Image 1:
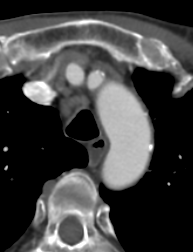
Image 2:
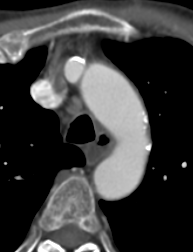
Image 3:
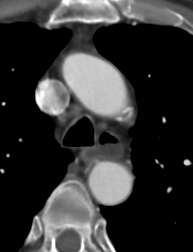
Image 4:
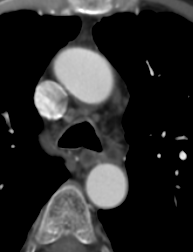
Axial CT angiography series of the aorta from top to bottom.
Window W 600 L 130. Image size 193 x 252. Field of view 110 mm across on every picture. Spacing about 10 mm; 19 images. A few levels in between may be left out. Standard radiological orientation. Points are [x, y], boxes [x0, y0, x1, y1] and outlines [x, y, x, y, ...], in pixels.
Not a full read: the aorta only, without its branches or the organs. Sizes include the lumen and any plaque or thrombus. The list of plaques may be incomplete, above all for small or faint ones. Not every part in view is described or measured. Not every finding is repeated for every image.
Image 2. Aortic arch outline [71, 59, 101, 64, 118, 73, 128, 83, 147, 115, 146, 138, 150, 144, 150, 153, 142, 165, 137, 182, 120, 196, 107, 197, 97, 189, 95, 172, 114, 153, 118, 139, 88, 106, 83, 96, 82, 81, 70, 81, 67, 78]: single lumen, without aneurysm or stenosis, seen along its length, about 26 mm in width. Calcified plaque: [78, 59]; [145, 120]; [148, 147].
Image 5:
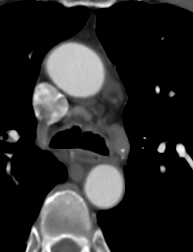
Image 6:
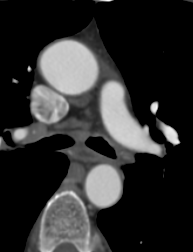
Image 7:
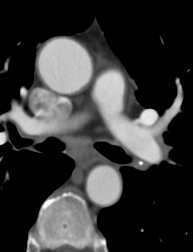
Image 7. Proximal ascending aorta [39, 39, 90, 93]: single lumen, without aneurysm or stenosis, about 30 mm across. Descending aorta [88, 166, 119, 203]: no aneurysm, dissection or stenosis, 22 x 18 mm.
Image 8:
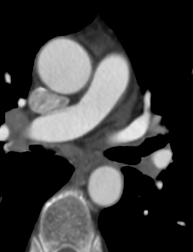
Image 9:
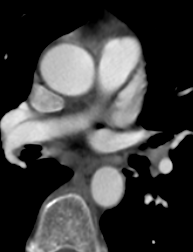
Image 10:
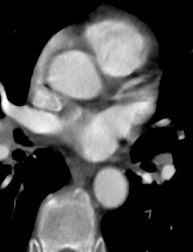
Image 10. Descending aorta [96, 169, 124, 205]: no aneurysm, dissection or stenosis, about 17 mm wide, cut at a slant.
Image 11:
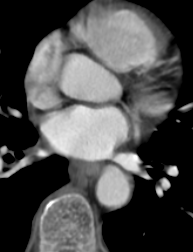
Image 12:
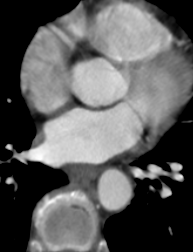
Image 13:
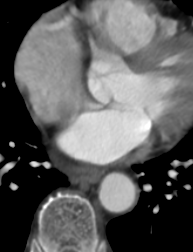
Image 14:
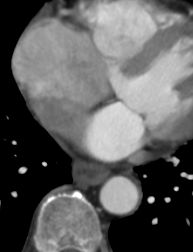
Image 13. Descending aorta [101, 174, 134, 210]: single lumen, without aneurysm or stenosis, about 20 mm across.
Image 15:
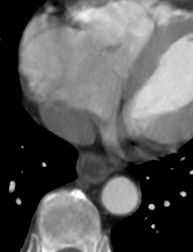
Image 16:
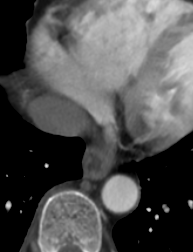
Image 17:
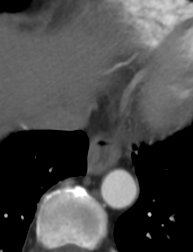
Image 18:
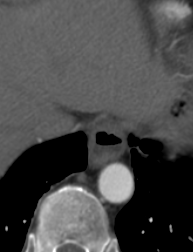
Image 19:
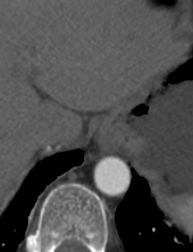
Image 16. Descending aorta [103, 176, 136, 210]: single lumen, without aneurysm or stenosis, diameter about 20 mm.
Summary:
No aneurysm, dissection or stenosis on these images. Atherosclerosis, with aortic wall calcification.